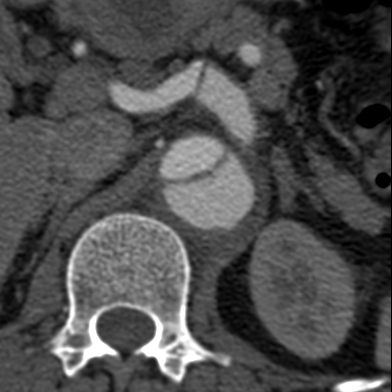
Axial CT angiogram image of the aorta.
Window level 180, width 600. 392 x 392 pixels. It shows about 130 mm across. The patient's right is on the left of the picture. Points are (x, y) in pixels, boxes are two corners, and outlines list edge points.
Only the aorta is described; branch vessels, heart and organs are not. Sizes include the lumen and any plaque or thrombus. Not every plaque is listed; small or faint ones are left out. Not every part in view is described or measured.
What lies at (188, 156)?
True lumen of the aorta.
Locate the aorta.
(155, 137)-(257, 239).
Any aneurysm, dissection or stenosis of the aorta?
Dissected, with a true and a false lumen.
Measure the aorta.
About 34 mm across.
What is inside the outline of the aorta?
True lumen: outline (194, 137) (208, 137) (221, 146) (222, 152) (211, 167) (202, 164) (199, 170) (186, 176) (164, 176) (161, 168) (167, 153) (179, 141), on the right anterior side. False lumen: (213, 203), on the left posterior side, near 230 HU. Non-calcified plaque or thrombus: (178, 221), about 70 HU.